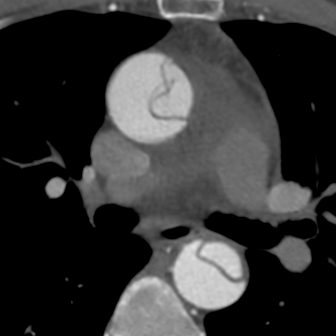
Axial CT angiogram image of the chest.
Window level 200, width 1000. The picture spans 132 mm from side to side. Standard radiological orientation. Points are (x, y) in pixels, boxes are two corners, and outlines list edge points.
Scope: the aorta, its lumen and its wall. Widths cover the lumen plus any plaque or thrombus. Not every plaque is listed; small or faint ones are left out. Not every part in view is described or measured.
Findings:
Ascending aorta (108, 53)-(190, 142): dissection, with two lumens, 35 x 33 mm. True lumen: (175, 103), along the left wall, near 420 HU. False lumen: (135, 90), near 430 HU.
Descending thoracic aorta (173, 240)-(247, 307): dissected, with a true and a false lumen, measuring 30 by 27 mm. True lumen: outline (202, 242) (228, 245) (240, 259) (241, 275) (234, 278) (221, 266) (202, 258), on the left anterior side. False lumen: (200, 283), on the right posterior side, about 500 HU.
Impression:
Dissection of the ascending aorta and descending thoracic aorta. Stanford type A dissection, since it involves the ascending aorta.